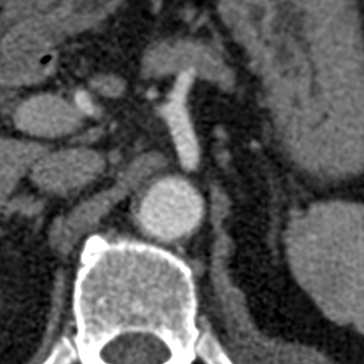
Axial CT angiogram image of the aorta.
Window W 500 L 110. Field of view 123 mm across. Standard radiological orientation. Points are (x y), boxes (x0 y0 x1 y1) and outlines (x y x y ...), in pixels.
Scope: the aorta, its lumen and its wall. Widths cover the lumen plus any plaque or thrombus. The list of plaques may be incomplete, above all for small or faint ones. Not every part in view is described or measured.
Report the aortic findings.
[{"segment": "aorta", "location": "(136 179 201 239)", "finding": "not aneurysmal, dissected or narrowed", "size": "diameter about 21 mm"}]